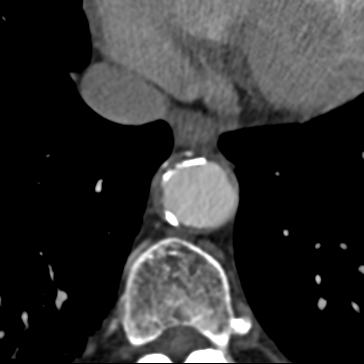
Axial CT angiogram image of the aorta.
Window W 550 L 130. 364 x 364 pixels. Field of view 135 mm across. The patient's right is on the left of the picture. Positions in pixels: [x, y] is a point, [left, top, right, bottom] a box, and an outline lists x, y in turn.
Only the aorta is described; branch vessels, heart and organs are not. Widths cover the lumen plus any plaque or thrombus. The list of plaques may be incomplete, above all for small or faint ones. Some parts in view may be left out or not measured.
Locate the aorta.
Outline [183, 152, 209, 156, 229, 171, 236, 201, 232, 211, 219, 224, 207, 227, 172, 225, 159, 212, 154, 198, 157, 174, 170, 158].
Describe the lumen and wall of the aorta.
Contrast-filled lumen: [202, 197], near 220 HU. Non-calcified plaque or thrombus: [159, 195], on the right side. Wall calcification: [173, 221], along the right posterior wall; [199, 161], along the anterior wall.
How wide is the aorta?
About 30 mm across.
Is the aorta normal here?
Single lumen, without aneurysm or stenosis.